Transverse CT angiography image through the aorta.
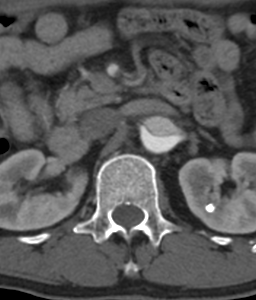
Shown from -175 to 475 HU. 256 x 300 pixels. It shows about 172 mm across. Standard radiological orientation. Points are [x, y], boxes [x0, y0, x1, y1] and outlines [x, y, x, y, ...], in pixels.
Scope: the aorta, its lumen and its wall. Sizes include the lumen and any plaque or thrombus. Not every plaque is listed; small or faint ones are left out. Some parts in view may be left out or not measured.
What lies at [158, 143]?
False lumen of the aorta.
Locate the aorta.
Outline [153, 116, 167, 118, 177, 128, 176, 143, 170, 149, 163, 152, 154, 152, 147, 149, 141, 139, 140, 126, 146, 119].
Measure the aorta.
26 x 24 mm.
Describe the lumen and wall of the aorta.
True lumen: outline [157, 116, 167, 118, 177, 128, 177, 132, 173, 135, 155, 135, 150, 129, 146, 129, 143, 122, 146, 119], on the anterior side. False lumen: [158, 143], along the posterior wall, near 350 HU.
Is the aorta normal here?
Dissected, with a true and a false lumen.